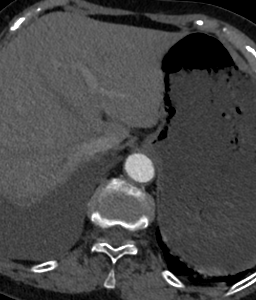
Axial CT angiogram image of the aorta.
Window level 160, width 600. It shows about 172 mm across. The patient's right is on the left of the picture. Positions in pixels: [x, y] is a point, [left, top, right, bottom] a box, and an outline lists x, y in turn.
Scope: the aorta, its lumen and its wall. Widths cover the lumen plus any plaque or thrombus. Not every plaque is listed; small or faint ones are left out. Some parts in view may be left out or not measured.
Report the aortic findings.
Aorta: [125, 154, 153, 181]
- finding: not aneurysmal, dissected or narrowed
- size: 21 x 18 mm